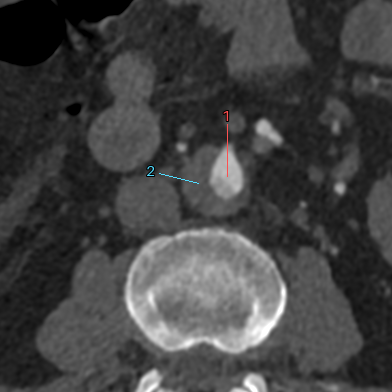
Transverse CT angiography image through the abdomen.
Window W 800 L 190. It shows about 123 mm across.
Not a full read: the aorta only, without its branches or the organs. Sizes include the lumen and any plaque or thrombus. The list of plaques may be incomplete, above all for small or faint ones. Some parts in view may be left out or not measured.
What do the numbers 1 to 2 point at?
1. True lumen of the abdominal aorta.
2. False lumen of the abdominal aorta.
Dissection of the abdominal aorta.